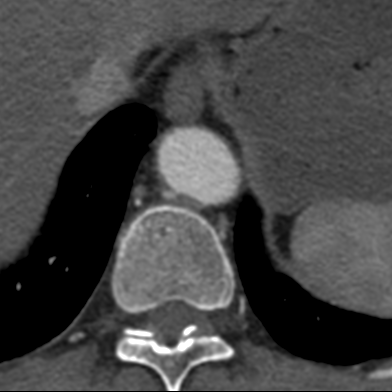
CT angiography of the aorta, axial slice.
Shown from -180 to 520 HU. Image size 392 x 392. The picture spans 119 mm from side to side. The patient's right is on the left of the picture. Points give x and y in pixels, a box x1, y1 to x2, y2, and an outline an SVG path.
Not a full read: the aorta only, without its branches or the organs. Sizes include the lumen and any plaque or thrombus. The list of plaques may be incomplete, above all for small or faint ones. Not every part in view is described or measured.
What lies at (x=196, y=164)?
Contrast-filled lumen of the aorta.
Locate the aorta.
Outline M175 130H204L226 148L237 170L235 188L228 197L219 202H202L186 193H177L168 184L159 168V150Z.
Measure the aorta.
About 20 mm wide, cut at a slant.
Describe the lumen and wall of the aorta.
Contrast-filled lumen: near 280 HU.
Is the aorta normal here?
No aneurysm, dissection or stenosis.